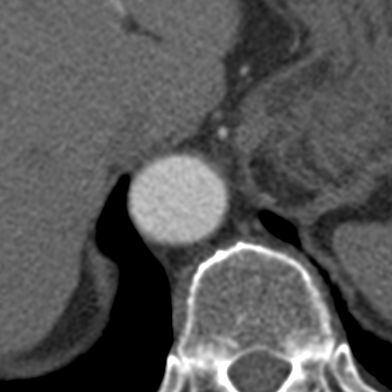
Transverse CT angiography image through the aorta.
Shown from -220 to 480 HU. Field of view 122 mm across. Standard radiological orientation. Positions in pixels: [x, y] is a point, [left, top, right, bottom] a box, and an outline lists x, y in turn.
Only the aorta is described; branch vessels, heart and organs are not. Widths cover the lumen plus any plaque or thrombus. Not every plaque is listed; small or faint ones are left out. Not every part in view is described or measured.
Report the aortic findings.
[{"segment": "aorta", "location": "[130, 156, 224, 240]", "finding": "not aneurysmal, dissected or narrowed", "size": "about 28 mm across"}]